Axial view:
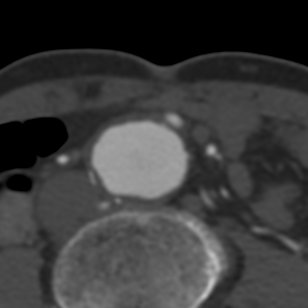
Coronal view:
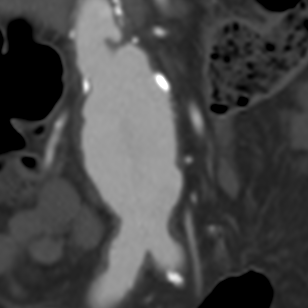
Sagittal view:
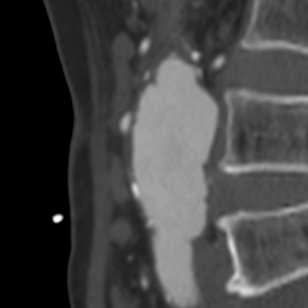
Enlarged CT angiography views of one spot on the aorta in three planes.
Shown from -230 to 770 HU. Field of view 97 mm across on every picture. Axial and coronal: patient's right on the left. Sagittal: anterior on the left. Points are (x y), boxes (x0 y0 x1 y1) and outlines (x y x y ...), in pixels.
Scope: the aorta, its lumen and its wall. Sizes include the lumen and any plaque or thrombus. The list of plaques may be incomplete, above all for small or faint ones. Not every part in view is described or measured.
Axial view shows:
[{"segment": "abdominal aorta", "location": "(87 111 192 206)", "finding": "aneurysmal", "size": "34 x 30 mm", "contrast-filled lumen": "outline (145 120 164 124 180 138 182 149 188 153 182 180 156 198 113 194 91 163 93 146 111 126), near 380 HU", "non-calcified plaque or thrombus": "(132 116), on the anterior side; (162 200), on the posterior side"}]
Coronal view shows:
[{"segment": "abdominal aorta", "location": "(65 0 189 260)", "finding": "aneurysmal dilatation", "size": "greatest width here about 33 mm", "non-calcified plaque or thrombus": "(78 116); (177 237)", "calcified plaque": "(86 85); (118 11); (161 81)"}]
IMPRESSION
Aneurysm of the abdominal aorta. Calcified plaque and non-calcified plaque or thrombus.